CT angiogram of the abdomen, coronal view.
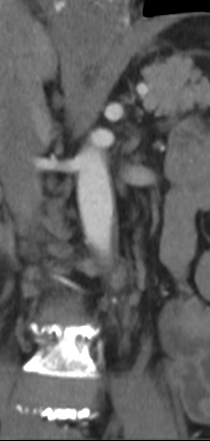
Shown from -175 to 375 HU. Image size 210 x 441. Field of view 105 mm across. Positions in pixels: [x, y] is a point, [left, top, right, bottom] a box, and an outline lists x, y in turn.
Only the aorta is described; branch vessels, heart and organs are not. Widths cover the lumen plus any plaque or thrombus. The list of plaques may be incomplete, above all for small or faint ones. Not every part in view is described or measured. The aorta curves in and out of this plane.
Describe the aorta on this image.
Abdominal aorta outline [86, 149, 99, 149, 114, 189, 115, 210, 118, 212, 115, 215, 118, 217, 118, 258, 113, 266, 114, 278, 106, 278, 102, 273, 103, 269, 86, 240, 79, 185, 76, 183, 79, 180, 77, 157]: no aneurysm, dissection or stenosis, up to about 18 mm wide on this picture. Patent lumen: outline [86, 149, 99, 150, 109, 177, 113, 209, 108, 253, 100, 250, 87, 239, 81, 216, 77, 157]. Non-calcified plaque or thrombus: outline [113, 210, 117, 211, 115, 215, 118, 217, 118, 258, 113, 266, 112, 277, 106, 278, 90, 245, 92, 244, 105, 254, 110, 252], near 50 HU.